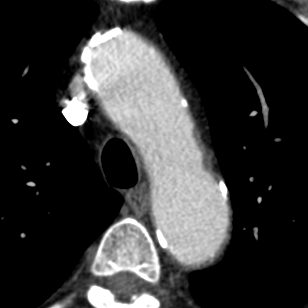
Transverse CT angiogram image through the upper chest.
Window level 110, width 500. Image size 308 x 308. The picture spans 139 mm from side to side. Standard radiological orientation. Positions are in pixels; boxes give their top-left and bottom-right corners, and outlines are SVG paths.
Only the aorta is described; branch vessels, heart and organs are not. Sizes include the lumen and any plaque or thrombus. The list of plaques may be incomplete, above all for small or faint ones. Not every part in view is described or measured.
Aorta:
Aortic arch outline M113 30L132 32L160 55L189 107L192 135L202 154V166L226 187L230 235L220 254L202 266L180 262L158 242L151 178L142 154L82 79V47L96 33Z: no aneurysm, dissection or stenosis, cut lengthwise, about 34 mm wide. Calcified plaque: (x=85, y=55); (x=162, y=241); (x=184, y=103); (x=223, y=187).
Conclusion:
No aneurysm, dissection or stenosis here. Atherosclerosis, with calcified plaque.